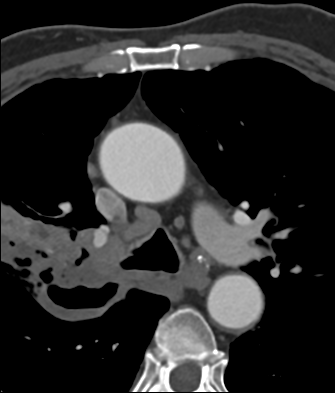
Axial CT angiography image of the chest.
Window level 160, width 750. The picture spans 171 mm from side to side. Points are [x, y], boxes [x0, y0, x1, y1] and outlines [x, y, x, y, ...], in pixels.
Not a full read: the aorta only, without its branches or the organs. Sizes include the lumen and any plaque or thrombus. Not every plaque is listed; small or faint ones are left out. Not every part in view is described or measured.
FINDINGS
Ascending aorta outline [134, 123, 146, 124, 164, 132, 176, 143, 180, 151, 184, 174, 178, 189, 167, 198, 159, 201, 131, 198, 115, 189, 103, 173, 101, 167, 103, 142, 117, 128]: wider than usual, diameter about 42 mm.
Descending aorta outline [226, 276, 243, 276, 249, 279, 260, 294, 260, 309, 249, 323, 242, 326, 222, 324, 212, 316, 208, 307, 208, 299, 216, 283]: no aneurysm, dissection or stenosis, 27 x 26 mm.
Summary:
Mild dilatation of the ascending aorta.